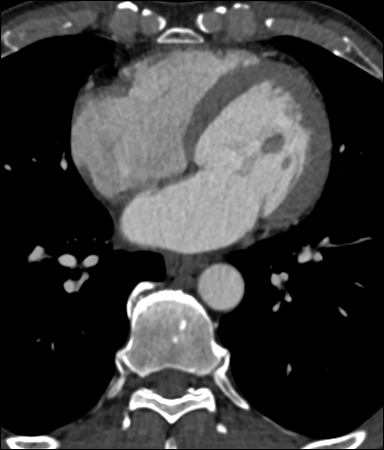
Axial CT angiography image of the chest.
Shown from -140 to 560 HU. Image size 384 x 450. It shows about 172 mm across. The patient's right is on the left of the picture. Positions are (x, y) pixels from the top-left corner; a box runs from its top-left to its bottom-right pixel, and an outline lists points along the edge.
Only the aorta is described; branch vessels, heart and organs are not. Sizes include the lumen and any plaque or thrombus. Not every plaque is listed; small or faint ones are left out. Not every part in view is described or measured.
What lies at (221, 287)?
Contrast-filled lumen of the descending thoracic aorta.
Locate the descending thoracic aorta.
(200, 266)-(242, 308).
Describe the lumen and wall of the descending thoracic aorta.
Contrast-filled lumen: about 310 HU.
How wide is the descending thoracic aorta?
20 x 19 mm.
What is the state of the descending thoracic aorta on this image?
Normal.